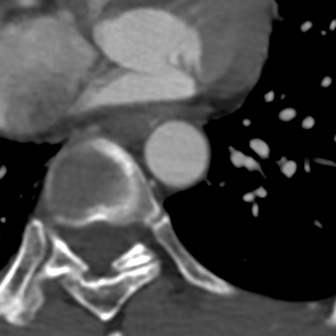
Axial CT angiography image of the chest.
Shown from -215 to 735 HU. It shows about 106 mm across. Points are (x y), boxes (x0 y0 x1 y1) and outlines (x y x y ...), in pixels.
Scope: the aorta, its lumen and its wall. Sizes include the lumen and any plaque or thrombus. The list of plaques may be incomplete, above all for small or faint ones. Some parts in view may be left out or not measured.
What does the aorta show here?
Descending aorta: (145 122 205 184)
- finding: normal
- size: about 20 mm across